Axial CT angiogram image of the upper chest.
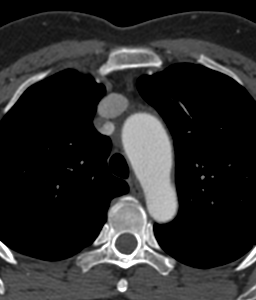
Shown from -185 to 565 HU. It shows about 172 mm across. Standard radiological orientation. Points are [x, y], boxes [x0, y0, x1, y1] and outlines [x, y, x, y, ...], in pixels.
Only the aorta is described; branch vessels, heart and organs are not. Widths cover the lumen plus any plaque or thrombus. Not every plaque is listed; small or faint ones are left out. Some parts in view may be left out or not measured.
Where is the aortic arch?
[122, 114, 176, 220].
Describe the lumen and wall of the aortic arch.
Contrast-filled lumen: near 350 HU.
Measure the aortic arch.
Seen along its length, about 29 mm in width.
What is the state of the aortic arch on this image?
Not aneurysm-sized on this cut, with no dissection or stenosis.